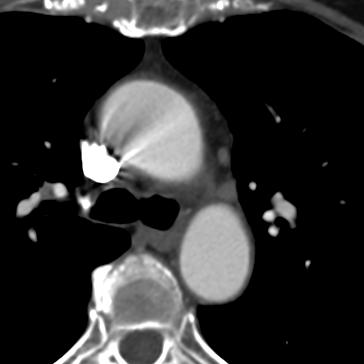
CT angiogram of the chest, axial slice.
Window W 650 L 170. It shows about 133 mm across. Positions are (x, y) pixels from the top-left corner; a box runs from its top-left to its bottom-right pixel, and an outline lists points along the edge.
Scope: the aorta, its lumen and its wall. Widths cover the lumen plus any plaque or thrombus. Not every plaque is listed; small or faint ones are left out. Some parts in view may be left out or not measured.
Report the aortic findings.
[{"segment": "ascending aorta", "location": "(101, 82)-(201, 180)", "finding": "no aneurysm, dissection or stenosis", "size": "about 32 mm wide, cut at a slant"},
{"segment": "descending aorta", "location": "(180, 204)-(248, 301)", "finding": "single lumen, without aneurysm or stenosis", "size": "about 25 mm wide, cut at a slant", "patent lumen": "near 310 HU"}]